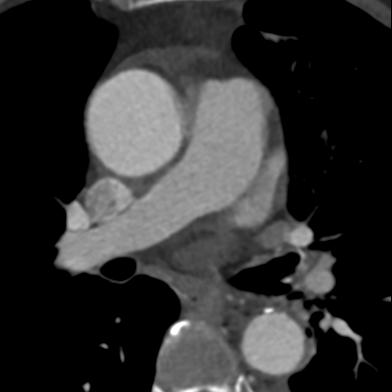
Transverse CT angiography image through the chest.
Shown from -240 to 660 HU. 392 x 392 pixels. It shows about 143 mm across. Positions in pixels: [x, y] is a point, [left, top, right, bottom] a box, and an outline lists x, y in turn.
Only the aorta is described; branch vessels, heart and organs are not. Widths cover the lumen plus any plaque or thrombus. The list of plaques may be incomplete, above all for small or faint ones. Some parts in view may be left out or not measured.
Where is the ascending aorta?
Outline [127, 70, 145, 70, 159, 76, 172, 89, 185, 121, 185, 131, 174, 155, 155, 171, 139, 176, 117, 174, 107, 167, 97, 156, 88, 134, 88, 109, 95, 91, 105, 81].
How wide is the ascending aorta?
39 x 35 mm.
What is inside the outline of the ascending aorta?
Contrast-filled lumen: about 360 HU.
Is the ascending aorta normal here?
Slightly wide (borderline), with no dissection or stenosis.
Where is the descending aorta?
Outline [265, 306, 286, 310, 303, 333, 303, 354, 289, 372, 269, 373, 254, 368, 243, 353, 246, 329].
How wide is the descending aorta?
Measuring 24 by 22 mm.
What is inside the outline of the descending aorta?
Contrast-filled lumen: near 340 HU.
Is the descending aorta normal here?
Not aneurysmal, dissected or narrowed.